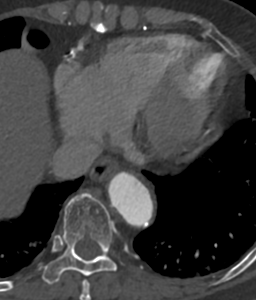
Axial CT angiogram image of the chest.
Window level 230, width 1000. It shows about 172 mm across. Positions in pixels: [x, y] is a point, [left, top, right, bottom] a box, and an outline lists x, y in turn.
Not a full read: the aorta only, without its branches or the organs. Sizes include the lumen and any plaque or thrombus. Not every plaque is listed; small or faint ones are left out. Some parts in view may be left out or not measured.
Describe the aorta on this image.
Descending thoracic aorta [109, 173, 152, 227]: no aneurysm, dissection or stenosis, short axis about 25 mm (oblique cut). Patent lumen: about 430 HU. Wall calcification: [146, 224], on the left posterior side.